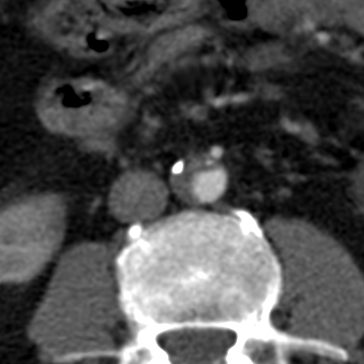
Transverse CT angiogram image through the abdomen.
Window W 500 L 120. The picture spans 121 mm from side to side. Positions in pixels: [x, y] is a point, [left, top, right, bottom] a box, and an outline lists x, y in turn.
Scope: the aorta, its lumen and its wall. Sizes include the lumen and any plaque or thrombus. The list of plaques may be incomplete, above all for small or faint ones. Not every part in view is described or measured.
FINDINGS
Abdominal aorta [173, 150, 224, 202]: luminal narrowing, about 17 mm across. Patent lumen: outline [215, 169, 224, 173, 224, 188, 214, 200, 202, 202, 193, 189, 195, 175], on the left posterior side, 40% of the cross-section, near 230 HU. Non-calcified plaque or thrombus: outline [190, 154, 194, 155, 198, 169, 192, 181, 196, 202, 185, 202, 173, 192, 173, 179, 185, 169, 185, 159], on the right side, about 40 HU.
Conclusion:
Stenosis of the abdominal aorta.